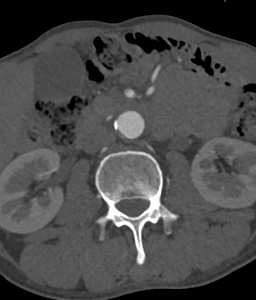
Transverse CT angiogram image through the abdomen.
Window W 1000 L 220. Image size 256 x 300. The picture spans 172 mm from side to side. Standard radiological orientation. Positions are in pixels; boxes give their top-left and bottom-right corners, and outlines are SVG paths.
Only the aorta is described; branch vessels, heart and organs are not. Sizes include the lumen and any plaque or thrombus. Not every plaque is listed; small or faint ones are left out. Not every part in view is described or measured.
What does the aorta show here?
Abdominal aorta: x1=115 y1=111 x2=143 y2=138
- finding: not aneurysmal, dissected or narrowed
- size: about 18 mm across
- patent lumen: near 370 HU
- wall calcification: (x=116, y=125), along the right wall